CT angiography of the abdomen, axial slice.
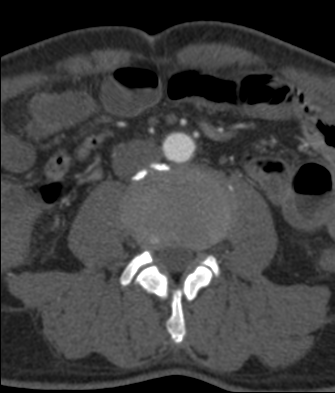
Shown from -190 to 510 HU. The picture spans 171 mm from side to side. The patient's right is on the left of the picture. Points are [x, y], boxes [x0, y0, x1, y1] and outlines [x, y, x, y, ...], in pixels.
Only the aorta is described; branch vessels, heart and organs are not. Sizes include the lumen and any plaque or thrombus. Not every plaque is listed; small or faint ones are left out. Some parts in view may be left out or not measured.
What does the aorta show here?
Abdominal aorta [164, 134, 194, 160]: not aneurysmal, dissected or narrowed, 16 x 14 mm.